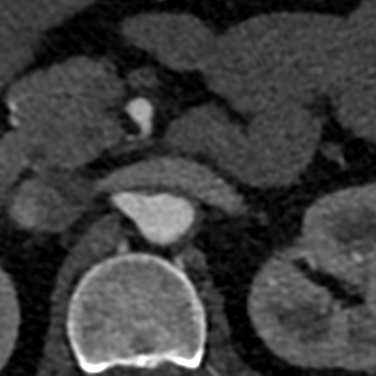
CT angiography of the abdomen, axial slice.
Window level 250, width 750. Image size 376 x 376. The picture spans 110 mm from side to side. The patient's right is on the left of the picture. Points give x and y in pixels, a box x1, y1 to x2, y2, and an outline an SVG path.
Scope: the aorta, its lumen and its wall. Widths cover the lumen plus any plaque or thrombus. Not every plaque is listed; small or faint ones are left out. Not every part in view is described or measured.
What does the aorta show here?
Abdominal aorta outline M137 195L181 197L191 205L193 219L174 240H151L130 217V205Z: unremarkable, about 14 mm wide, cut at a slant. Lumen: about 360 HU.